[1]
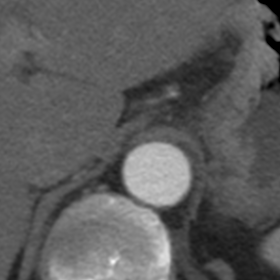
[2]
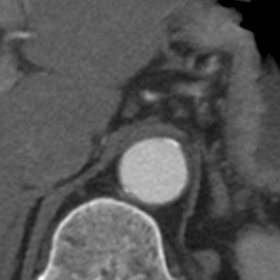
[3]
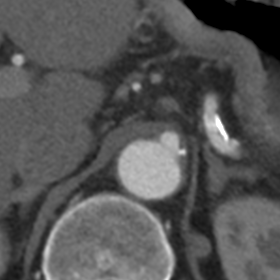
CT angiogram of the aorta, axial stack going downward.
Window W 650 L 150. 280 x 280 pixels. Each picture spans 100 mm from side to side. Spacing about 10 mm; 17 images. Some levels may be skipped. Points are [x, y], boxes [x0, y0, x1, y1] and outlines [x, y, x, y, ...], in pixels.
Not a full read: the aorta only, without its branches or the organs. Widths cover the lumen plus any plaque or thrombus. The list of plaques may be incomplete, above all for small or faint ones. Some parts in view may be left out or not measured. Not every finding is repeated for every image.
Image 3. Aorta [119, 138, 188, 197]: not aneurysmal, dissected or narrowed, about 24 mm across. Non-calcified plaque or thrombus: [183, 175], along the left wall.
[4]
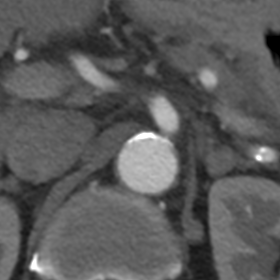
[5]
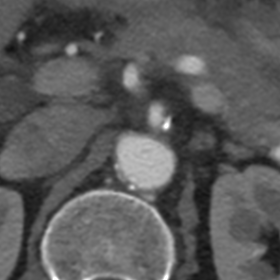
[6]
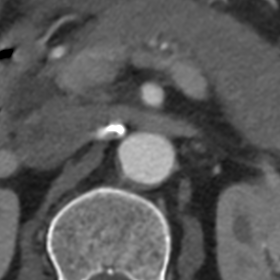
Image 4. Aorta [119, 131, 175, 192]: single lumen, without aneurysm or stenosis, about 21 mm across. Calcified plaque: [143, 135], on the anterior side.
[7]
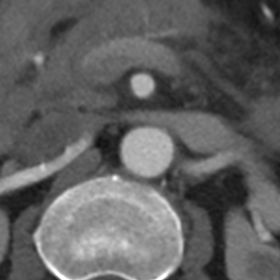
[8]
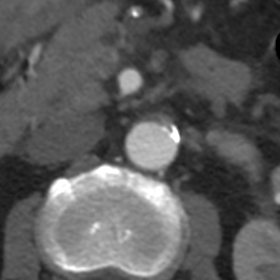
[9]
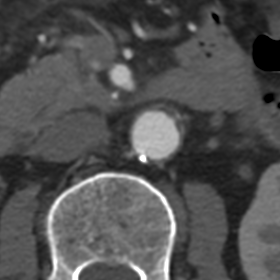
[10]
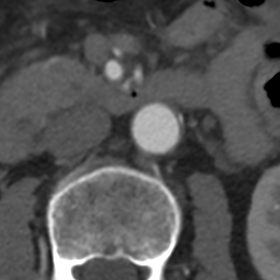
Image 9. Abdominal aorta [132, 106, 184, 160]: no aneurysm, dissection or stenosis, about 19 mm across. Contrast-filled lumen: [155, 135]. Non-calcified plaque or thrombus: [178, 122], along the left anterior wall. Calcified plaque: [142, 158], along the right posterior wall.
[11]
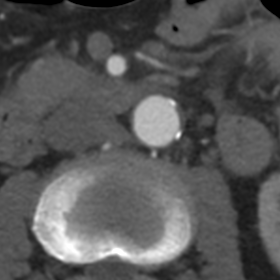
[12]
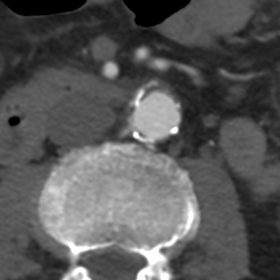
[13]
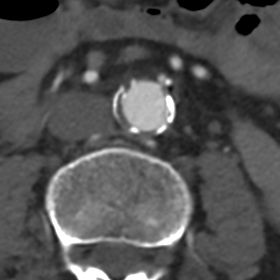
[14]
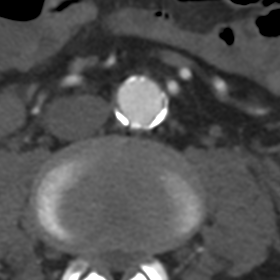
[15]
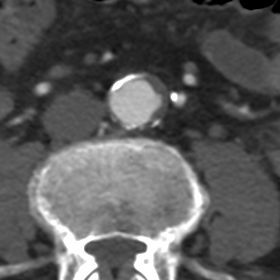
Image 12. Abdominal aorta [127, 84, 178, 143]: no aneurysm, dissection or stenosis, 21 x 19 mm. Contrast-filled lumen: [156, 115]. Non-calcified plaque or thrombus: [130, 115], on the right side. Calcified plaque: [136, 135], along the right posterior wall; [137, 103], along the right anterior wall; [174, 130], on the left posterior side.
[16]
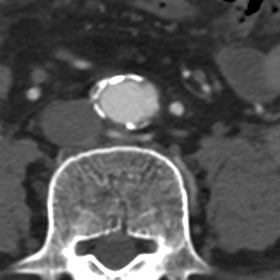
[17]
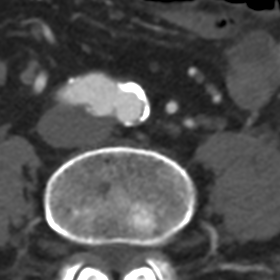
Image 17. Abdominal aorta [140, 110]: no dissection or stenosis seen.
Conclusion:
No aneurysm, dissection or stenosis on these images. Atherosclerosis, with calcified plaque and non-calcified plaque or thrombus.